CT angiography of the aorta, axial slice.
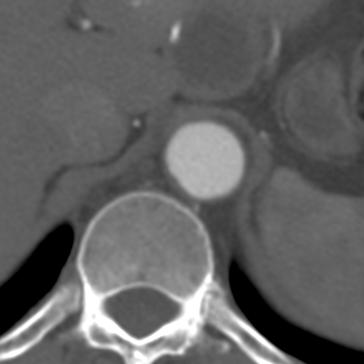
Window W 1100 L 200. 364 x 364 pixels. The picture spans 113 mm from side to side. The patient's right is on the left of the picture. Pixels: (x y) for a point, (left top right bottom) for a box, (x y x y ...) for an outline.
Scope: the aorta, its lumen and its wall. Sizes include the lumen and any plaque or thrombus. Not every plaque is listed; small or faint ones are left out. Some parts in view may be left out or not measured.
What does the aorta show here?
Aorta: outline (195 123 223 127 241 149 239 180 222 195 195 197 169 169 167 149 171 138 184 125)
- finding: single lumen, without aneurysm or stenosis
- size: diameter about 23 mm